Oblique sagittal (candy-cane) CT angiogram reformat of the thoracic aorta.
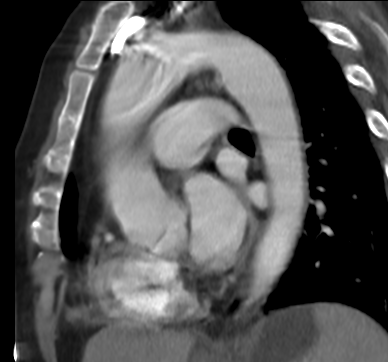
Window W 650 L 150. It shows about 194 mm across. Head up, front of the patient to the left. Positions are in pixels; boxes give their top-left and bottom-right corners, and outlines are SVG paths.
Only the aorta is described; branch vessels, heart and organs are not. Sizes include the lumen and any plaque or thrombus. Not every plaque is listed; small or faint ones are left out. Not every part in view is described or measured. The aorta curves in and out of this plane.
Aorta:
Aorta from the ascending part to the descending thoracic part outline M199 31L236 35L271 58L303 150L302 229L284 268L260 294L255 285L254 294V263L270 221L271 180L261 135L218 70L205 65L188 71L116 144L105 123V98L125 43L150 33Z: no aneurysm, dissection or stenosis, up to about 30 mm wide on this picture. Non-calcified plaque or thrombus: (x=305, y=190), near 100 HU.
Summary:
No aneurysm, dissection or stenosis here. Atherosclerosis, with non-calcified plaque or thrombus.